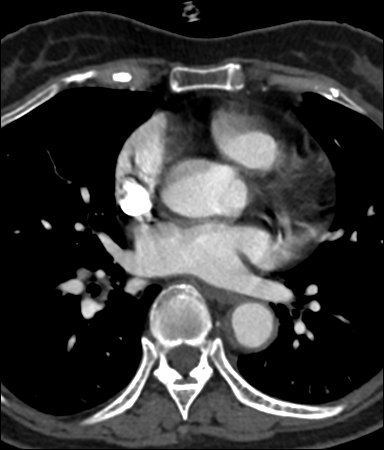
CT angiography of the chest, axial slice.
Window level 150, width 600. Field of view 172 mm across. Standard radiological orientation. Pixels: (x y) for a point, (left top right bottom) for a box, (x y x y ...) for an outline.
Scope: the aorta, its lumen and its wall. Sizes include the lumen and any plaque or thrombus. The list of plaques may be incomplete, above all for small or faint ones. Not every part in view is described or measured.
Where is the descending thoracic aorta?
(224 303 272 351).
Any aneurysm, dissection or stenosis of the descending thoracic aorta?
Single lumen, without aneurysm or stenosis.
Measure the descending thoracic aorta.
About 22 mm across.
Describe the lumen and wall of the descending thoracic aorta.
Patent lumen: outline (243 305 259 305 269 312 269 333 257 345 241 342 234 329 234 312), near 290 HU. Non-calcified wall material: outline (230 310 233 310 231 324 237 339 242 344 255 347 254 351 237 350 225 338 224 321), along the right posterior wall, about 50 HU.